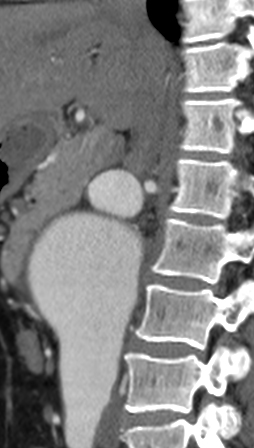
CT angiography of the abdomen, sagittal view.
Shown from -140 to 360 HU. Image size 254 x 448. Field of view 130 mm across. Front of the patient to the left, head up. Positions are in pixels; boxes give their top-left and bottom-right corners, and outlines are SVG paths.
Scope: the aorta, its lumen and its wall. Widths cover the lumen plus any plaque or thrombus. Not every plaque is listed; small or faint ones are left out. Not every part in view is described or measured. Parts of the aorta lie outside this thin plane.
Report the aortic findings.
Abdominal aorta outline M106 170H126L127 173L134 175L142 185V203L139 211L133 216L123 220L117 215H107L94 208L89 198V192L92 191L99 175L105 173Z: single lumen, without dissection or stenosis; this cut does not show the true width, only partly in this plane.
Abdominal aorta outline M67 209L117 216L135 227L146 244L142 251L147 256L146 266L137 277L138 301L126 325L109 401L94 429L65 428L59 342L51 325L42 323L44 319L38 318L27 298L31 290L25 263L31 242L41 237L39 229Z: aneurysmal, only partly in this plane.